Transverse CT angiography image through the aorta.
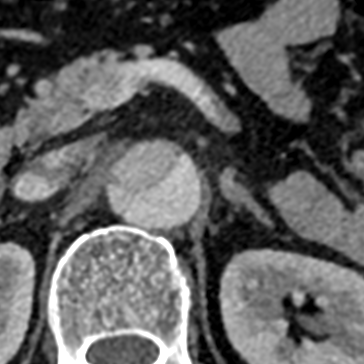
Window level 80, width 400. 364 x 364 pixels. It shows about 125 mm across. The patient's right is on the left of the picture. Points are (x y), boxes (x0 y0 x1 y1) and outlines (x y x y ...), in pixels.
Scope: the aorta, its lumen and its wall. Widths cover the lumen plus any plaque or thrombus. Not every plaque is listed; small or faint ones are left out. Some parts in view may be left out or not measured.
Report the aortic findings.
[{"segment": "aorta", "location": "(108 143 199 227)", "finding": "dissection", "size": "32 x 29 mm", "true lumen": "(145 165), on the right anterior side", "false lumen": "(170 201), on the left posterior side, near 160 HU"}]